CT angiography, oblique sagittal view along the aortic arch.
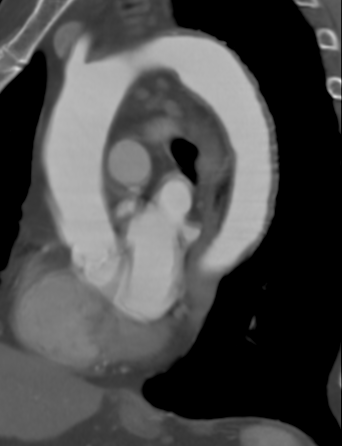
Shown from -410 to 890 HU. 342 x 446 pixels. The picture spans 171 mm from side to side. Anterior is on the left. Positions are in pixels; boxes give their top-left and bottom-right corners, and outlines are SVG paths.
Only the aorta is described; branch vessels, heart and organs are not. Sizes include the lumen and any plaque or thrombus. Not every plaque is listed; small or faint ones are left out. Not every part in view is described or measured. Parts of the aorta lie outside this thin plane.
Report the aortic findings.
Aorta from the ascending part to the descending thoracic part outline M168 32L218 40L263 100L271 164L263 229L233 263L215 272L202 270L201 258L229 209L235 151L217 113L173 69H142L107 131L102 191L118 243L74 249L63 241L43 161L66 66L133 53Z: not aneurysmal, dissected or narrowed, up to about 30 mm wide on this picture.